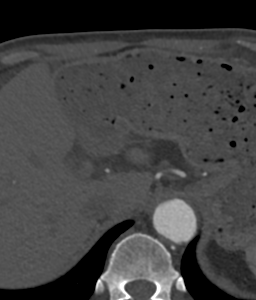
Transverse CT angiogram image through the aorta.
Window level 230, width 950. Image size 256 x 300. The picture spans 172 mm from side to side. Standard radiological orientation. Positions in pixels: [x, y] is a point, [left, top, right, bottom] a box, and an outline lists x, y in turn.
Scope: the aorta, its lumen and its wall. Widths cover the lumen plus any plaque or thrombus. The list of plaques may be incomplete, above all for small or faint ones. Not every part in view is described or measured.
FINDINGS
Aorta [153, 199, 195, 242]: single lumen, without aneurysm or stenosis, about 29 mm across.
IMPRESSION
No aneurysm, dissection or stenosis here.